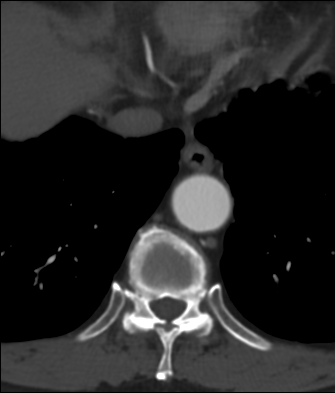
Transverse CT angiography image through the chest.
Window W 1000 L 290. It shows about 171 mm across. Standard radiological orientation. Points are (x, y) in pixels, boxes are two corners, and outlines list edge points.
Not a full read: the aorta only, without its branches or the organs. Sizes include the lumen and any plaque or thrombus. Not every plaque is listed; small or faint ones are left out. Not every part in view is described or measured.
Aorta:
Descending aorta outline (195, 173) (206, 173) (216, 178) (230, 194) (230, 215) (214, 231) (190, 231) (176, 219) (172, 209) (174, 188) (183, 179): mild dilatation, about 31 mm across. Lumen: near 460 HU.
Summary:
Mild dilatation of the descending aorta.